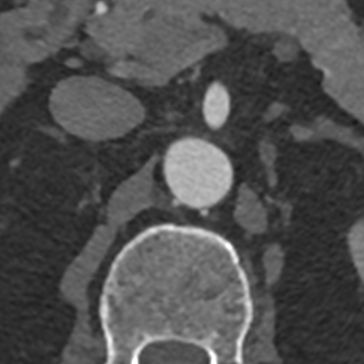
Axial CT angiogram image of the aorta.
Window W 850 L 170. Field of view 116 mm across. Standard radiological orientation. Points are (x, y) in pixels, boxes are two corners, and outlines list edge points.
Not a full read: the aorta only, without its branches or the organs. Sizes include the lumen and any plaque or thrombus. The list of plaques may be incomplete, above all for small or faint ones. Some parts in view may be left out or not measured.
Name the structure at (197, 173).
Lumen of the aorta.
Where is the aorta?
(167, 140)-(229, 205).
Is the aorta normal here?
Not aneurysmal, dissected or narrowed.
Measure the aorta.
Measuring 22 by 20 mm.
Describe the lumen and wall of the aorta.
Lumen: about 330 HU.